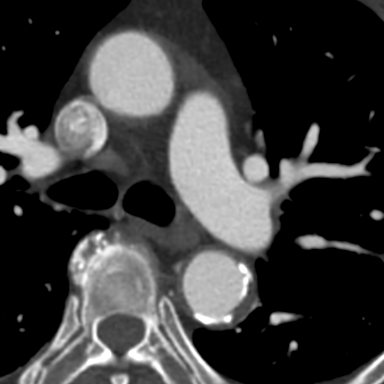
Transverse CT angiogram image through the chest.
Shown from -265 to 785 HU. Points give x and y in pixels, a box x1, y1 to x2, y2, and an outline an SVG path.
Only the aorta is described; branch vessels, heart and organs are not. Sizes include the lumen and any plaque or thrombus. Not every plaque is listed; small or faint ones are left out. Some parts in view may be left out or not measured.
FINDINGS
Ascending aorta x1=90 y1=34 x2=172 y2=113: no aneurysm, dissection or stenosis.
Descending aorta x1=179 y1=250 x2=259 y2=327: no aneurysm, dissection or stenosis. Patent lumen: outline M208 252L231 259L243 278L241 298L221 318H210L195 311L184 292L186 269L199 254Z. Non-calcified wall material: (x=185, y=305), on the right posterior side; (x=240, y=260), on the left anterior side; outline M251 292L259 301L245 318L234 324L232 311L240 307Z, on the left posterior side. Wall calcification: (x=205, y=320), on the posterior side; (x=244, y=269), along the left wall.
Conclusion:
No aneurysm, dissection or stenosis here. Atherosclerosis, with calcified plaque and non-calcified plaque or thrombus.